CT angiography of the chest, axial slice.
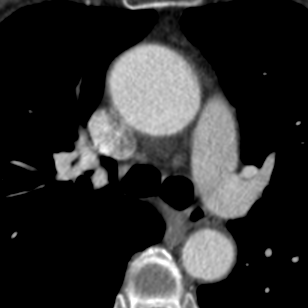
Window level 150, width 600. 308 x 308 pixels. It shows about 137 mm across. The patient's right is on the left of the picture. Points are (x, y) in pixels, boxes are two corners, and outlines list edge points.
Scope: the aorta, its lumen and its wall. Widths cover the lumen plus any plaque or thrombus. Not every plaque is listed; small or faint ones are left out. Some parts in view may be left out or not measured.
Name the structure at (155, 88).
Patent lumen of the ascending aorta.
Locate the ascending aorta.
(110, 44)-(199, 135).
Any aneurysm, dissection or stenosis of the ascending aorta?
Wider than usual; no dissection or stenosis.
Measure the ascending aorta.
About 40 mm across.
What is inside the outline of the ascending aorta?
Patent lumen: near 300 HU.
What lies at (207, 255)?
Patent lumen of the descending thoracic aorta.
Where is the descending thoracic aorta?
(182, 223)-(237, 280).
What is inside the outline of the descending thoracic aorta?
Patent lumen: about 290 HU. Non-calcified wall material: outline (204, 223) (215, 223) (227, 229) (235, 240) (237, 253) (233, 252) (230, 240) (218, 231) (202, 228) (190, 234) (192, 229), along the left anterior wall.
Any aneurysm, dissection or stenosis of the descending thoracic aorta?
Single lumen, without aneurysm or stenosis.
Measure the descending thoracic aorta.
Diameter about 25 mm.